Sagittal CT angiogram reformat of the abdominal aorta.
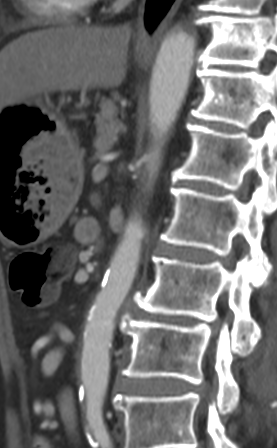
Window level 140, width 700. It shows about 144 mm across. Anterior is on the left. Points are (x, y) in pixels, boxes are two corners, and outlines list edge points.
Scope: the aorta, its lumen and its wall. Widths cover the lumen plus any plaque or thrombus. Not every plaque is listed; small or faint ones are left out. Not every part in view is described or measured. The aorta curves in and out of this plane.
Aorta:
Aorta from the diaphragm to the abdominal part (150, 34)-(193, 132): not aneurysmal, dissected or narrowed, up to about 17 mm wide on this picture.
Abdominal aorta outline (130, 222) (139, 223) (141, 235) (132, 279) (112, 320) (113, 326) (109, 340) (112, 345) (107, 347) (108, 367) (103, 395) (101, 401) (91, 394) (81, 398) (84, 333) (88, 324) (88, 316) (104, 287) (101, 285) (100, 279) (106, 268) (111, 266) (126, 237) (126, 229): not aneurysmal, dissected or narrowed, greatest width here about 14 mm. Wall calcification: (81, 393); (93, 308); (105, 279).
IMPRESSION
No aneurysm, dissection or stenosis here. Atherosclerosis, with aortic wall calcification.